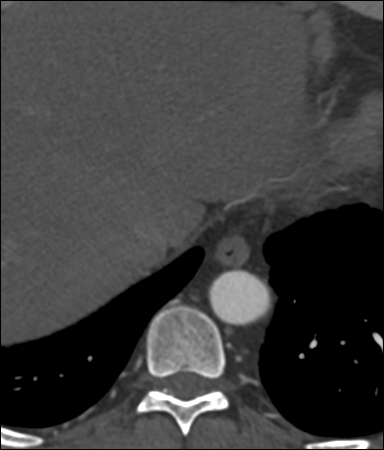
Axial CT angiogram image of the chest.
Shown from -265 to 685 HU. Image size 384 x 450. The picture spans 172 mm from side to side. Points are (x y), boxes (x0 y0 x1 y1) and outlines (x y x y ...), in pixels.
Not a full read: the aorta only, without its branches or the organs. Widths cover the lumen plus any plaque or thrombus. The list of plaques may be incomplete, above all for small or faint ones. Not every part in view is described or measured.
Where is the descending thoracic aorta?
(210 272 267 323).
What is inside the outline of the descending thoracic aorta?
Patent lumen: about 360 HU.
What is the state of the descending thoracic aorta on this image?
Normal.
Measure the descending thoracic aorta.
Diameter about 25 mm.